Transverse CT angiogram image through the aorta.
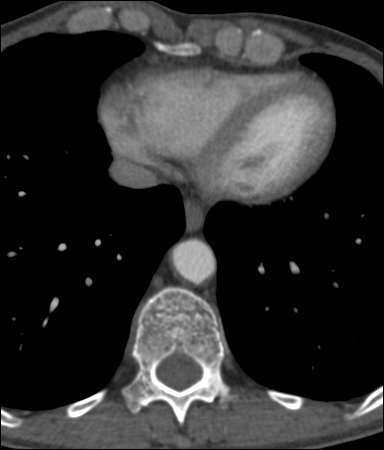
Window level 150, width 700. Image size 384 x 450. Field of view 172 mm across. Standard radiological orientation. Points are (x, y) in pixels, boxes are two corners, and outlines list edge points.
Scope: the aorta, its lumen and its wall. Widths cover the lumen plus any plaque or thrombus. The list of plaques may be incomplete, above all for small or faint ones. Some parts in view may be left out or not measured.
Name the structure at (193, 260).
Patent lumen of the aorta.
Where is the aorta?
(170, 242)-(213, 285).
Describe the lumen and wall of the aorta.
Patent lumen: near 280 HU.
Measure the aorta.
Measuring 21 by 18 mm.
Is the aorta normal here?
No aneurysm, dissection or stenosis.